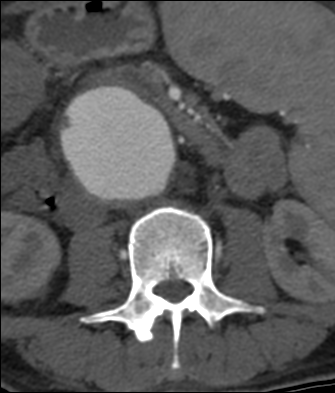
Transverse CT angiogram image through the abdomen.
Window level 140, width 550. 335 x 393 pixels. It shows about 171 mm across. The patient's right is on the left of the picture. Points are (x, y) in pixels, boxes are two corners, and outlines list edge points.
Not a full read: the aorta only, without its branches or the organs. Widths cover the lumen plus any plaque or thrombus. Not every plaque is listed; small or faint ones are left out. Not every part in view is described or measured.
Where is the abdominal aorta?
(60, 86)-(176, 201).
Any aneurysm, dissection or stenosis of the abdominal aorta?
Aneurysm.
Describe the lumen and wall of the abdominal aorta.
Patent lumen: about 200 HU. Non-calcified plaque or thrombus: (65, 125), on the right anterior side, about 70 HU.
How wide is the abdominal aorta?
64 x 54 mm.